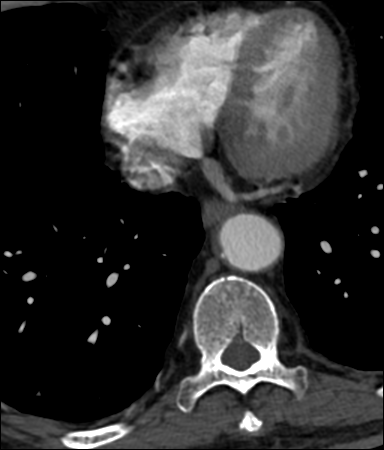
Transverse CT angiography image through the chest.
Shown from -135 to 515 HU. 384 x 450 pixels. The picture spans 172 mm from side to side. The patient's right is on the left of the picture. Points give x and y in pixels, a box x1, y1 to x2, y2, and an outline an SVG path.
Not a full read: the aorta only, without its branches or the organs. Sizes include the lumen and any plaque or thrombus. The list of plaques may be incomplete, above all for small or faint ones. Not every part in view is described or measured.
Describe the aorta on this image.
Descending aorta x1=215 y1=210 x2=279 y2=270: not aneurysmal, dissected or narrowed, 30 x 27 mm. Non-calcified wall material: (x=218, y=247), on the right side.